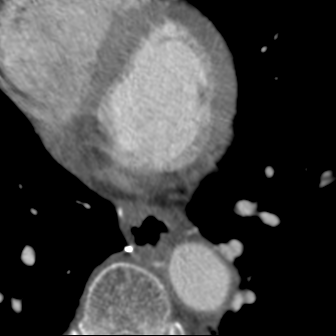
Transverse CT angiography image through the chest.
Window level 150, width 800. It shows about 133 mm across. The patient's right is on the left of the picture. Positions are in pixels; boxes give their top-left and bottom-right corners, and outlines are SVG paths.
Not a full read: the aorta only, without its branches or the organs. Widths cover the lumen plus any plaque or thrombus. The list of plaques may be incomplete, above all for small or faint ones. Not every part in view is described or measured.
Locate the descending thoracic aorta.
Outline M196 243L220 247L237 266L238 286L235 296L224 308L209 315L185 311L173 301L168 292L167 272L173 252L178 247Z.
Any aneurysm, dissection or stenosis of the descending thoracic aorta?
Not aneurysmal, dissected or narrowed.
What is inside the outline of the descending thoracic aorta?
Patent lumen: (x=199, y=279). Non-calcified plaque or thrombus: (x=232, y=270), along the left wall, about 70 HU.
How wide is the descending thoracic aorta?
About 29 mm across.